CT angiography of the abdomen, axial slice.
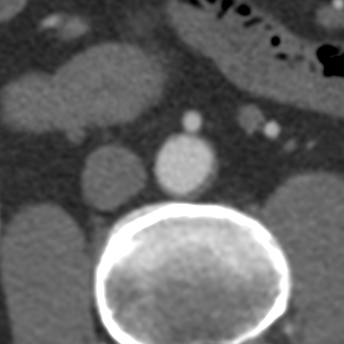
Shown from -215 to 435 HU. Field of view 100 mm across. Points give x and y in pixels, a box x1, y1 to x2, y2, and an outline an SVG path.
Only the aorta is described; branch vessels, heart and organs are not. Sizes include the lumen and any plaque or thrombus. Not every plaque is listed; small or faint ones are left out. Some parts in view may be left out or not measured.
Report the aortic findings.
Abdominal aorta x1=158 y1=137 x2=210 y2=193: single lumen, without aneurysm or stenosis, measuring 17 by 15 mm.